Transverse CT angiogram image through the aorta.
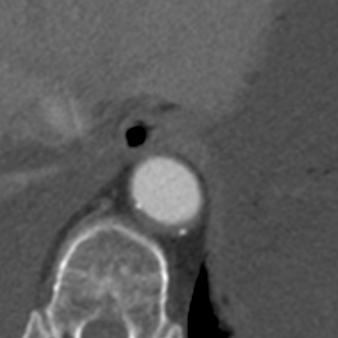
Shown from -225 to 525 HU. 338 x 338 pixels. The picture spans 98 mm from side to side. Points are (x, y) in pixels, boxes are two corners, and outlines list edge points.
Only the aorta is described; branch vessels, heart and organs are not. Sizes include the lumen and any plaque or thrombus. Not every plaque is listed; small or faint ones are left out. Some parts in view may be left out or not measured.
Findings:
Aorta (133, 157)-(199, 223): single lumen, without aneurysm or stenosis, measuring 21 by 18 mm.
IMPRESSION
No aneurysm, dissection or stenosis here.